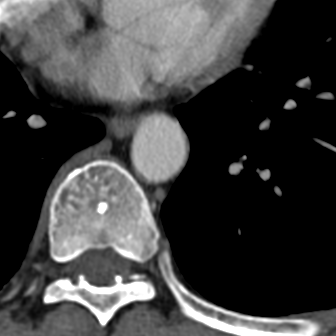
CT angiogram of the chest, axial slice.
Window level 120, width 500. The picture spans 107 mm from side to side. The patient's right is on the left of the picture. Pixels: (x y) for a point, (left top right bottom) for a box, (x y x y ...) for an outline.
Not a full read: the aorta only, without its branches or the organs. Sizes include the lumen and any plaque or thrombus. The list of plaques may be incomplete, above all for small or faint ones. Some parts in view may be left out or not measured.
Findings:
Descending aorta (133 114 185 180): no aneurysm, dissection or stenosis, short axis about 17 mm (oblique cut). Contrast-filled lumen: near 200 HU.
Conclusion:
No aneurysm, dissection or stenosis here.